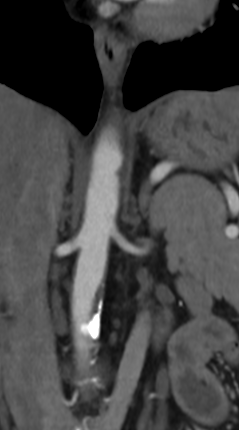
Coronal CT angiography reformat of the abdominal aorta.
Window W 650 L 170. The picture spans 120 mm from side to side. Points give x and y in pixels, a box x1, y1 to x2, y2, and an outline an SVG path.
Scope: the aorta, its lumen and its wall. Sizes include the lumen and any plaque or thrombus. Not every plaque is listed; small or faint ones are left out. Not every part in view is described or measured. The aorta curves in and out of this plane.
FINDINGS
Abdominal aorta outline M100 142H115L119 159L115 169L116 207L112 216V234L107 238L102 274L88 310L91 314L99 316L98 332L94 338H89L80 336L75 324L74 285L80 260L88 189L91 187L95 154Z: no aneurysm, dissection or stenosis, cut off-center by this plane. Calcified plaque: (x=93, y=331).
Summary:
No aneurysm, dissection or stenosis here. Atherosclerosis, with aortic wall calcification.